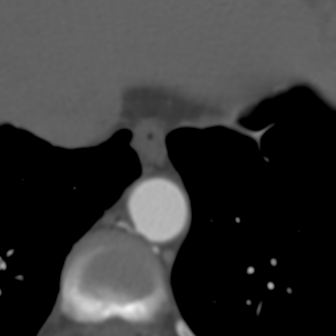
Axial CT angiography image of the chest.
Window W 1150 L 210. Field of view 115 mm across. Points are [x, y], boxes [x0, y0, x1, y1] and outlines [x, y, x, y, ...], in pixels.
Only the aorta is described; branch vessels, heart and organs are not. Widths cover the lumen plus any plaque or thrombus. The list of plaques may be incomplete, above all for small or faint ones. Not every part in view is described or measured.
Aorta:
Descending thoracic aorta [128, 178, 186, 241]: not aneurysmal, dissected or narrowed, diameter about 21 mm. Contrast-filled lumen: about 440 HU.
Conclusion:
No aneurysm, dissection or stenosis here.